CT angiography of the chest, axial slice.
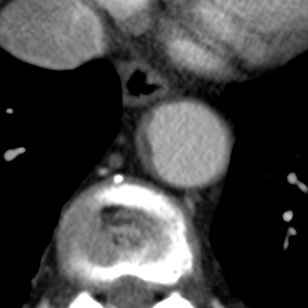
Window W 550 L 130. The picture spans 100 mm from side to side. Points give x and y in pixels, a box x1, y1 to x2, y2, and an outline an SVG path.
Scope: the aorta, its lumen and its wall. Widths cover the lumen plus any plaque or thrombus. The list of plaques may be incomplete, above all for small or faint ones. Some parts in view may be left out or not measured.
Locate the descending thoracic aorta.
Outline M164 104L202 106L223 129L225 160L208 181L194 185L168 181L145 156L143 131L151 123L153 113Z.
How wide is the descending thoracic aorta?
Diameter about 27 mm.
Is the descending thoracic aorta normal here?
Not aneurysmal, dissected or narrowed.
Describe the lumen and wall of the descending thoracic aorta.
Lumen: about 210 HU.